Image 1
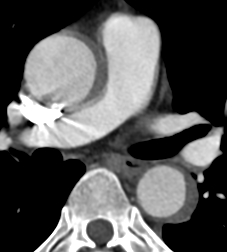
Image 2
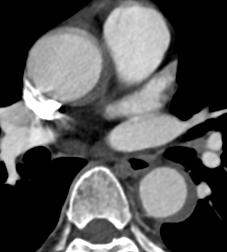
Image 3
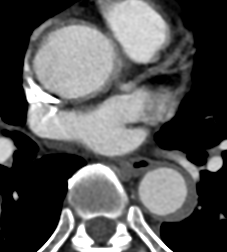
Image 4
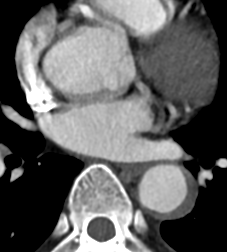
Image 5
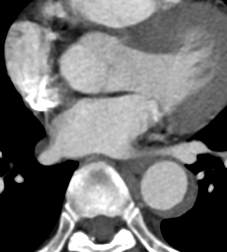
Consecutive axial CT angiography images running from head to feet.
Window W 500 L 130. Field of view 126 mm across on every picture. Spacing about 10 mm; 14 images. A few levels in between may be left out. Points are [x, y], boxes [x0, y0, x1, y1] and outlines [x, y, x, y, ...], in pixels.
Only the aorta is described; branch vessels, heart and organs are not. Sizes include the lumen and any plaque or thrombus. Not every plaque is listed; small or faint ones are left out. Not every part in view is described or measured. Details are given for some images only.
Image 4. Proximal ascending aorta outline [80, 27, 109, 27, 119, 30, 125, 35, 127, 51, 132, 58, 133, 72, 115, 90, 104, 87, 92, 95, 73, 94, 62, 91, 46, 76, 44, 72, 46, 53, 59, 40, 74, 34]: slightly wide (borderline), with no dissection or stenosis, short axis about 37 mm (oblique cut). Descending thoracic aorta outline [159, 165, 184, 168, 195, 179, 198, 188, 195, 201, 180, 216, 172, 218, 156, 217, 142, 205, 139, 196, 139, 184, 152, 167]: mild dilatation, about 31 mm across. Patent lumen: [162, 188]. Non-calcified plaque or thrombus: [190, 198], on the left posterior side.
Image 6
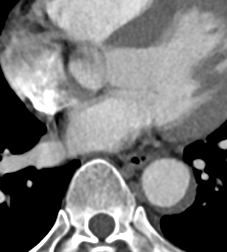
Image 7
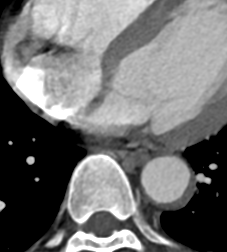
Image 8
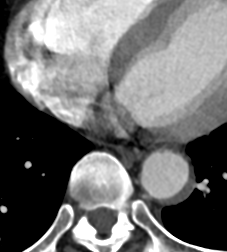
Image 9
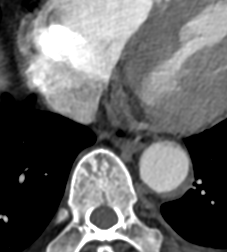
Image 6. Descending thoracic aorta outline [161, 159, 174, 159, 188, 166, 195, 174, 198, 188, 193, 200, 182, 211, 174, 213, 160, 211, 145, 194, 143, 189, 144, 170, 156, 160]: mildly dilated, 32 x 29 mm. Patent lumen: [165, 182]. Non-calcified plaque or thrombus: [187, 198], on the left posterior side.
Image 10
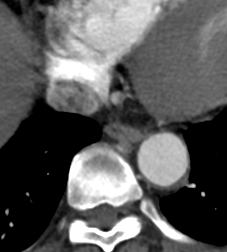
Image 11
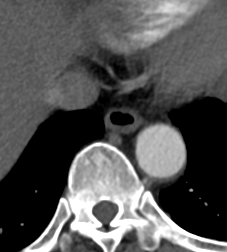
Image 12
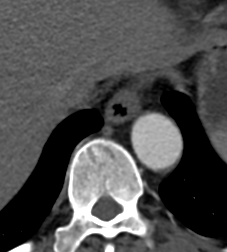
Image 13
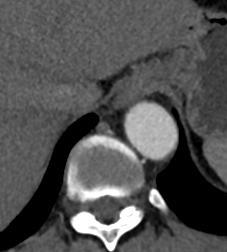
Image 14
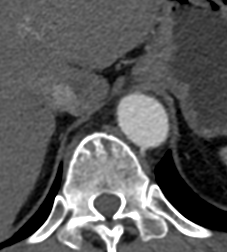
Image 13. Aorta outline [142, 103, 155, 104, 160, 107, 175, 125, 176, 141, 173, 143, 173, 147, 160, 158, 144, 155, 131, 142, 126, 132, 127, 114, 137, 104]: not aneurysmal, dissected or narrowed, short axis about 26 mm (oblique cut).
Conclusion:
Mild dilatation of the ascending aorta and descending thoracic aorta, seen from images 1 to 9. No dissection or stenosis on these images. Atherosclerosis, with non-calcified plaque or thrombus.